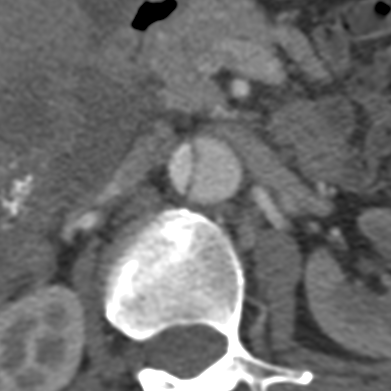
Transverse CT angiogram image through the abdomen.
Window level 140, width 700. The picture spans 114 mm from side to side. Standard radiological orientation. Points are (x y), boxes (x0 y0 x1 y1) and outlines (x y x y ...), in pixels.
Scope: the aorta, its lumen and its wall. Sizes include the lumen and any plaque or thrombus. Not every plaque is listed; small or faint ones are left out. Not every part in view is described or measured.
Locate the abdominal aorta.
(171 139 239 200).
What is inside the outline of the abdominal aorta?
True lumen: outline (182 144 190 144 193 174 179 189 171 177 171 160), on the right side. False lumen: outline (196 139 215 139 239 165 236 188 224 198 191 197 195 166 200 161), on the left side, near 220 HU.
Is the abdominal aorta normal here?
Dissection.
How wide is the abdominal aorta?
Diameter about 19 mm.